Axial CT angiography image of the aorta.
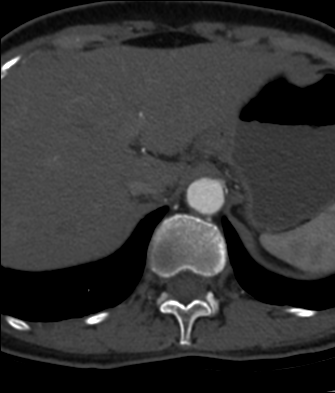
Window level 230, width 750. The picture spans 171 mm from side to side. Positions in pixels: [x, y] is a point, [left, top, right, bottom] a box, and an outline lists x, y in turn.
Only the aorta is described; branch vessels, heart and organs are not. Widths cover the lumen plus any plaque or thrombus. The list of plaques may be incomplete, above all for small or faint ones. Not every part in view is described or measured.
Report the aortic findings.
[{"segment": "aorta", "location": "outline [199, 178, 218, 179, 222, 182, 223, 203, 215, 213, 200, 213, 187, 202, 187, 188, 191, 182]", "finding": "not aneurysmal, dissected or narrowed", "size": "diameter about 19 mm", "patent lumen": "near 360 HU"}]